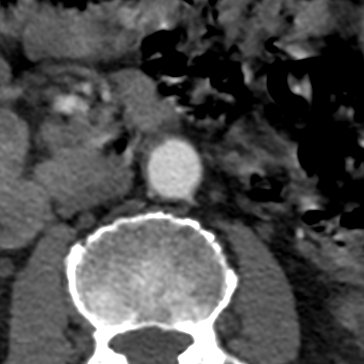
CT angiogram of the abdomen, axial slice.
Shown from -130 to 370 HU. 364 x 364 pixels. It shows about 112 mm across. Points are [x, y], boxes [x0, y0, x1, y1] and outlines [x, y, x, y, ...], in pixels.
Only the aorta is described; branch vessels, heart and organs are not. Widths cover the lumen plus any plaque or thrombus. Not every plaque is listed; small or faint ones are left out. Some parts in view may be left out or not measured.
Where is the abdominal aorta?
Outline [164, 137, 187, 142, 198, 160, 198, 179, 184, 195, 160, 193, 148, 174, 146, 155].
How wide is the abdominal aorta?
19 x 16 mm.
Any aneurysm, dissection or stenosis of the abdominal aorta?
No aneurysm, dissection or stenosis.
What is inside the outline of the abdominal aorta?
Patent lumen: near 260 HU.